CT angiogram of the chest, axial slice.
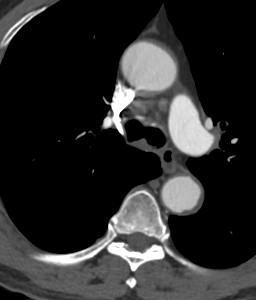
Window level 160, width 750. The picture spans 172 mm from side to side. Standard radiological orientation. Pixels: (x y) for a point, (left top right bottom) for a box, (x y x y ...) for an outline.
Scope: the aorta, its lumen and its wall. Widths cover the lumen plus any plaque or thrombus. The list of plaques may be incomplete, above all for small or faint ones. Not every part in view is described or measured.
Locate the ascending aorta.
(123 42 175 90).
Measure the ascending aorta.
Diameter about 34 mm.
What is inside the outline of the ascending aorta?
Patent lumen: about 330 HU.
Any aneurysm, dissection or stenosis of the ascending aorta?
Not aneurysmal, dissected or narrowed.
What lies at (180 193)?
Patent lumen of the descending aorta.
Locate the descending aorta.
(161 175 203 213).
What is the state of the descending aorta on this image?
Single lumen, without aneurysm or stenosis.
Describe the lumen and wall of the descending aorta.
Patent lumen: outline (176 177 189 177 199 189 198 198 195 204 189 209 183 209 181 211 172 210 163 200 162 191 164 186 169 180), near 330 HU. Non-calcified plaque or thrombus: outline (193 178 195 178 203 188 203 200 195 210 182 213 183 210 191 209 199 198 200 189 192 179), along the left wall, about 40 HU.
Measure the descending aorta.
About 28 mm across.